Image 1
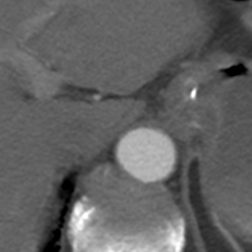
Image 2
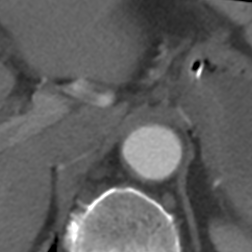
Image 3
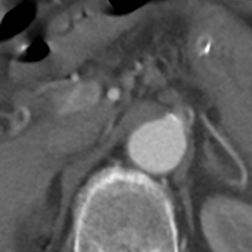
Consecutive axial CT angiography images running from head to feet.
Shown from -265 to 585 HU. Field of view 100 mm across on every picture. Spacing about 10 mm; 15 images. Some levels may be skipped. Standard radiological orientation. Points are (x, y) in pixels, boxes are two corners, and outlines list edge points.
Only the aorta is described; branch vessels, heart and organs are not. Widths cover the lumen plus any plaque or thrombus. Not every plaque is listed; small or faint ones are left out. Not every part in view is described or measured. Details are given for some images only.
Image 1. Aorta outline (138, 129) (159, 132) (172, 144) (174, 161) (171, 169) (155, 180) (142, 180) (131, 175) (119, 161) (119, 142) (125, 135): single lumen, without aneurysm or stenosis, about 22 mm across.
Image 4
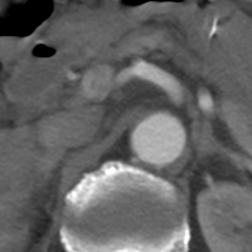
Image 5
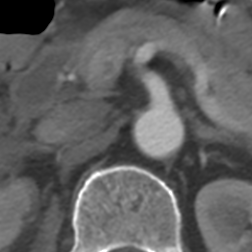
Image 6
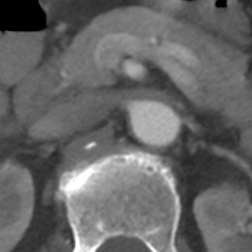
Image 5. Abdominal aorta outline (151, 107) (167, 108) (179, 119) (182, 127) (181, 149) (168, 160) (155, 160) (136, 141) (136, 122): no aneurysm, dissection or stenosis, 22 x 18 mm. Non-calcified plaque or thrombus: (170, 155), along the left posterior wall.
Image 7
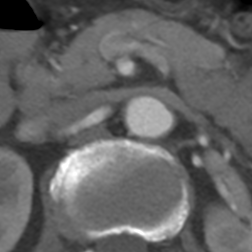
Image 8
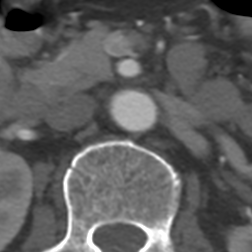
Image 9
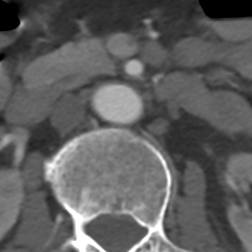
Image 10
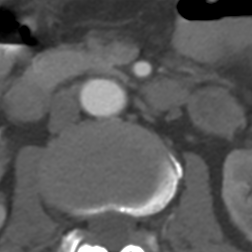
Image 10. Abdominal aorta outline (92, 80) (113, 81) (123, 91) (123, 104) (115, 112) (92, 114) (82, 105) (80, 92): no aneurysm, dissection or stenosis, short axis about 14 mm (oblique cut).
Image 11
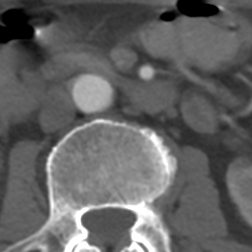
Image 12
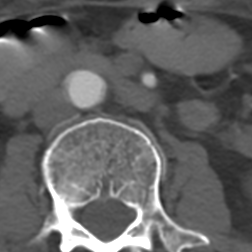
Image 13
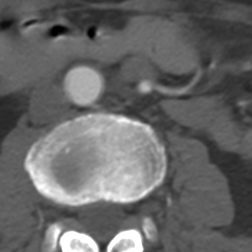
Image 13. Abdominal aorta outline (75, 68) (92, 69) (100, 77) (100, 90) (89, 104) (79, 104) (67, 90) (67, 75): single lumen, without aneurysm or stenosis, diameter about 14 mm.
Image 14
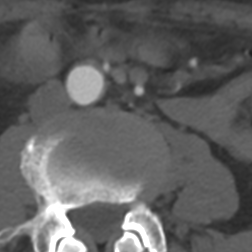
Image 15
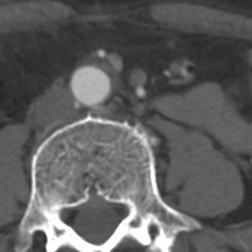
Image 14. Abdominal aorta outline (79, 66) (91, 66) (101, 74) (101, 90) (89, 102) (77, 102) (67, 89) (70, 73): single lumen, without aneurysm or stenosis, measuring 15 by 14 mm.
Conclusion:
No aneurysm, dissection or stenosis on these images. Atherosclerosis, with non-calcified plaque or thrombus.